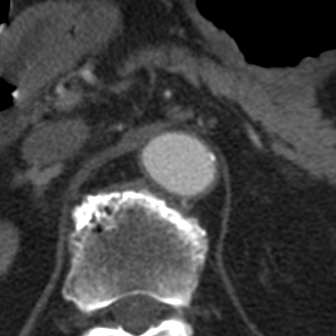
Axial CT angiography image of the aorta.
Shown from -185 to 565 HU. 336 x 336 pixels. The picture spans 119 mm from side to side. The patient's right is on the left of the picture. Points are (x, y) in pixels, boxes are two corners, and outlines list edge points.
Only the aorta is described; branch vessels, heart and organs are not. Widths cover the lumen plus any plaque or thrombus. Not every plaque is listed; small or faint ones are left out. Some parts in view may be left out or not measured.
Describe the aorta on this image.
Aorta outline (166, 129) (188, 131) (213, 149) (217, 156) (217, 177) (207, 191) (192, 196) (171, 195) (144, 175) (140, 168) (140, 149) (150, 135): no aneurysm, dissection or stenosis, about 23 mm wide, cut at a slant. Lumen: about 300 HU. Wall calcification: (212, 157), on the left side.